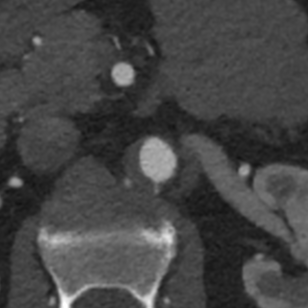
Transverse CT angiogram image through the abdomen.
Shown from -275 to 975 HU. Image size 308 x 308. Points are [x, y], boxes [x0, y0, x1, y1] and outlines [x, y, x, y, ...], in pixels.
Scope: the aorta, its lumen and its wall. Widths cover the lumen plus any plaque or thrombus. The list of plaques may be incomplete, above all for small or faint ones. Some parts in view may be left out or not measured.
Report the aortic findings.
Abdominal aorta outline [151, 137, 160, 139, 174, 153, 176, 164, 165, 180, 147, 187, 129, 175, 124, 160, 133, 144]: dissection, with two lumens. True lumen: outline [151, 137, 160, 139, 176, 157, 172, 173, 158, 182, 147, 176, 140, 167, 140, 151, 144, 142], on the left side, near 520 HU. False lumen: [133, 164], on the right side, about 60 HU.